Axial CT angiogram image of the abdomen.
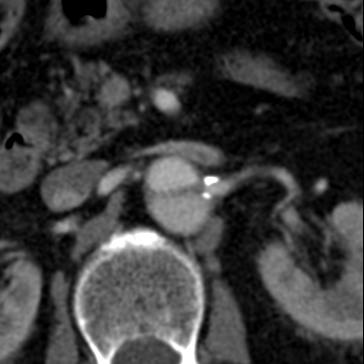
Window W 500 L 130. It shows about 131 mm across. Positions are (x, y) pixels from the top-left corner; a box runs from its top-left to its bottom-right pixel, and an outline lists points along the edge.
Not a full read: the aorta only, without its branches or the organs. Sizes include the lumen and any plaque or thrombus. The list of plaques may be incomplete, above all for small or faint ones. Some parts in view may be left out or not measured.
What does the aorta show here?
[{"segment": "abdominal aorta", "location": "(148, 158)-(210, 230)", "finding": "dissection", "size": "27 x 21 mm", "true lumen": "outline (164, 158) (181, 158) (195, 172) (197, 181) (165, 191) (153, 189) (150, 185) (151, 167), on the anterior side", "false lumen": "outline (188, 195) (207, 200) (206, 213) (191, 230) (174, 230) (153, 211) (158, 196) (167, 199) (169, 196), along the posterior wall, about 170 HU", "non-calcified wall material": "(152, 195), on the right side; (195, 190), on the left side"}]